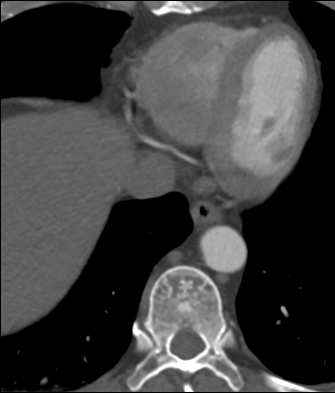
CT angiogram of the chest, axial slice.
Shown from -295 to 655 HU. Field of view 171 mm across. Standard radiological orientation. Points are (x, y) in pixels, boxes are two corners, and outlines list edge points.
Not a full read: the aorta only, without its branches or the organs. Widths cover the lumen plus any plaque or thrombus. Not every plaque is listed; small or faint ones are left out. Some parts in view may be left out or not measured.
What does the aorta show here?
[{"segment": "descending thoracic aorta", "location": "(202, 227)-(245, 270)", "finding": "not aneurysmal, dissected or narrowed", "size": "about 23 mm across", "patent lumen": "about 340 HU"}]